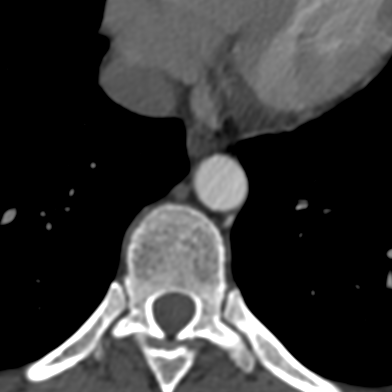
Axial CT angiogram image of the chest.
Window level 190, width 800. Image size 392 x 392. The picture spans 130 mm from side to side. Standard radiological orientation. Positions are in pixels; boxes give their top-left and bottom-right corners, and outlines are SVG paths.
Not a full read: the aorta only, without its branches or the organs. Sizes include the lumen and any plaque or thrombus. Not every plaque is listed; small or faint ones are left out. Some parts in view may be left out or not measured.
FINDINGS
Descending thoracic aorta outline M213 157L230 159L243 174L245 191L241 201L233 207L214 209L200 197L196 178L200 168Z: not aneurysmal, dissected or narrowed, 18 x 16 mm.
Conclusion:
No aneurysm, dissection or stenosis here.